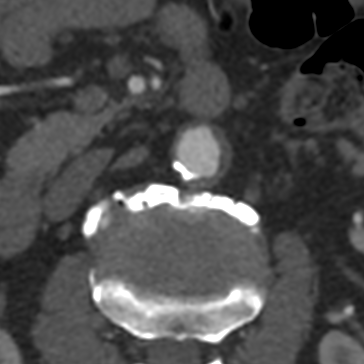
Axial CT angiogram image of the abdomen.
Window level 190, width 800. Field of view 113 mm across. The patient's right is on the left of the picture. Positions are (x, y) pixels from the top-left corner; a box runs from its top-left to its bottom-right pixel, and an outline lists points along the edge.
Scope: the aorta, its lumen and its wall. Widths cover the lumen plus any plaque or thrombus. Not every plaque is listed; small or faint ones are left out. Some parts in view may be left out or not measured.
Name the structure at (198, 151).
Lumen of the abdominal aorta.
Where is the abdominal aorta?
(173, 130)-(218, 179).
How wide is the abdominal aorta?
Measuring 16 by 14 mm.
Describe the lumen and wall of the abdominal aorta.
Lumen: about 300 HU. Wall calcification: (178, 166), along the right posterior wall.
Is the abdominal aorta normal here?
Not aneurysmal, dissected or narrowed.